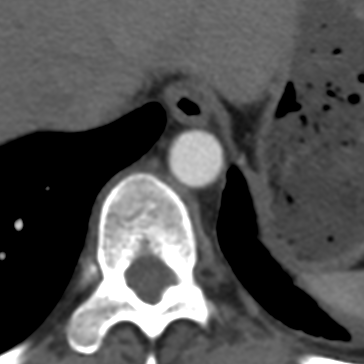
CT angiography of the chest, axial slice.
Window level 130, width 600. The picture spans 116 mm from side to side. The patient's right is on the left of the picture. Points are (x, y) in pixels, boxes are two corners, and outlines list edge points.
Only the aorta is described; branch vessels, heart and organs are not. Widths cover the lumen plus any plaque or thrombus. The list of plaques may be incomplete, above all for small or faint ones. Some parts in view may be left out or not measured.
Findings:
Descending thoracic aorta (174, 135)-(219, 184): unremarkable, 16 x 15 mm.
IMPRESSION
Normal aorta here.